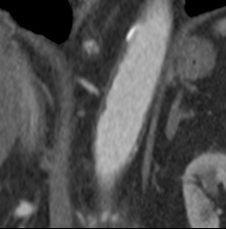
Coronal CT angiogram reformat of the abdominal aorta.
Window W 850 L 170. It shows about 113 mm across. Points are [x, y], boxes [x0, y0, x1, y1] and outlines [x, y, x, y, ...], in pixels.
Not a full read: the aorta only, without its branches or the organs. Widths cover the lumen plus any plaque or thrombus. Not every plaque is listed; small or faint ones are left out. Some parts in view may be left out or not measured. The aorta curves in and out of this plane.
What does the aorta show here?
Aorta from the descending thoracic part to the abdominal part outline [146, 0, 179, 0, 179, 8, 171, 12, 175, 37, 173, 43, 165, 44, 134, 148, 110, 182, 103, 182, 96, 168, 97, 127, 106, 109, 118, 64, 128, 52, 130, 45, 126, 34, 129, 27, 146, 20, 149, 12, 143, 7]: no aneurysm, dissection or stenosis, cut off-center by this plane. Non-calcified plaque or thrombus: [149, 3]; outline [171, 24, 175, 26, 175, 37, 172, 43, 167, 43]. Wall calcification: [131, 32].